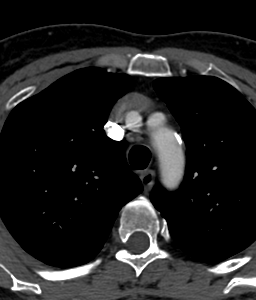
Axial CT angiogram image of the upper chest.
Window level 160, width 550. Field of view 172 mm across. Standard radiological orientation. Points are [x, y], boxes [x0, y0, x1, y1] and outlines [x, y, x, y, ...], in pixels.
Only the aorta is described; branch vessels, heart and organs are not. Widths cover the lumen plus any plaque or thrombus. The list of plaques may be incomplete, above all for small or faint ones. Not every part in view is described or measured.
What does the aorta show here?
[{"segment": "aortic arch", "location": "outline [156, 113, 162, 115, 162, 126, 164, 128, 171, 131, 177, 131, 181, 137, 180, 149, 182, 166, 180, 177, 173, 186, 168, 186, 164, 182, 161, 159, 158, 148, 155, 145, 155, 129, 149, 124, 149, 119]", "finding": "no aneurysm, dissection or stenosis", "size": "cut lengthwise, about 16 mm wide", "lumen": "about 240 HU", "calcified plaque": "[179, 139]"}]